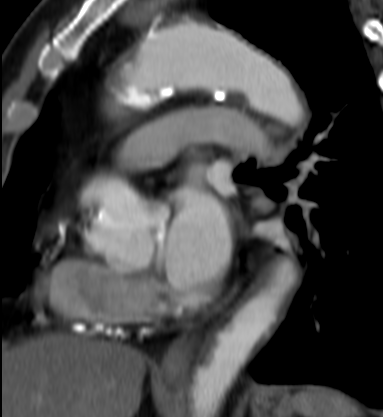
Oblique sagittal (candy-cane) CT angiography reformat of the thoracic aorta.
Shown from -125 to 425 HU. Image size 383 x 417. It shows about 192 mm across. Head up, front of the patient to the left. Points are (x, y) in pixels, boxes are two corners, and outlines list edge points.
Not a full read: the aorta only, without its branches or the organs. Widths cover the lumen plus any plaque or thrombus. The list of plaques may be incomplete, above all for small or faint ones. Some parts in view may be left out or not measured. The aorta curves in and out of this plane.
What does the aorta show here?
Proximal ascending aorta (93, 179)-(168, 230): single lumen, without aneurysm or stenosis, cut off-center by this plane.
Aorta from the arch to the descending thoracic part (109, 21)-(310, 135): not aneurysmal, dissected or narrowed, greatest width here about 32 mm. Lumen: outline (189, 21) (214, 31) (225, 28) (282, 71) (300, 106) (297, 121) (258, 110) (236, 87) (163, 87) (154, 91) (160, 94) (155, 99) (133, 92) (129, 104) (122, 104) (117, 92) (125, 90) (125, 64) (136, 65) (158, 30) (185, 31), about 240 HU. Non-calcified wall material: outline (121, 68) (124, 69) (123, 77) (109, 76) (111, 70) (116, 73); outline (135, 46) (138, 47) (138, 50) (132, 54) (135, 64) (127, 62) (123, 64) (121, 59) (125, 56) (122, 53) (127, 48); outline (285, 71) (288, 71) (298, 84) (298, 90) (303, 94) (306, 107) (310, 109) (307, 132) (300, 134) (282, 132) (271, 120) (279, 118) (292, 125) (297, 123) (301, 117) (301, 106). Calcified plaque: (219, 98).
Aorta from the descending thoracic part to the diaphragm outline (281, 261) (300, 261) (300, 282) (291, 307) (277, 321) (266, 344) (246, 356) (232, 385) (224, 387) (214, 412) (196, 415) (195, 387) (189, 379) (202, 346) (217, 335) (208, 331) (222, 326) (233, 308) (247, 301) (250, 291): not aneurysmal, dissected or narrowed, cut off-center by this plane. Lumen: (242, 335), near 250 HU. Non-calcified wall material: outline (213, 336) (218, 337) (218, 344) (213, 350) (210, 364) (208, 367) (197, 369) (197, 382) (190, 385) (189, 379) (195, 367) (195, 359) (202, 351) (202, 347) (212, 342); outline (276, 266) (280, 267) (280, 272) (277, 274) (275, 285) (269, 288) (268, 292) (263, 292) (249, 300) (250, 291) (265, 279) (268, 271) (274, 271); outline (290, 261) (300, 262) (300, 282) (297, 284) (297, 291) (292, 294) (294, 297) (291, 306) (284, 312) (284, 317) (277, 321) (276, 327) (269, 334) (265, 344) (253, 348) (253, 352) (250, 353) (252, 346) (275, 319) (275, 308) (278, 306) (280, 296) (293, 280).